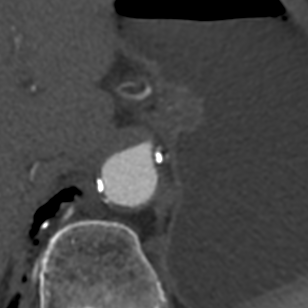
Transverse CT angiogram image through the aorta.
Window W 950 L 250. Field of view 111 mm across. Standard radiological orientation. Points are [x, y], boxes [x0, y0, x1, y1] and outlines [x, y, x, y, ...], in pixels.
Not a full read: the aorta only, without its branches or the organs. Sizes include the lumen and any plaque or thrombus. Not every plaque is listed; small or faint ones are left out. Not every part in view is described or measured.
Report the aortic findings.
Aorta: [94, 142, 161, 204]
- finding: single lumen, without aneurysm or stenosis
- size: about 19 mm wide, cut at a slant
- calcified plaque: [100, 185], on the right side; [159, 158], along the left anterior wall